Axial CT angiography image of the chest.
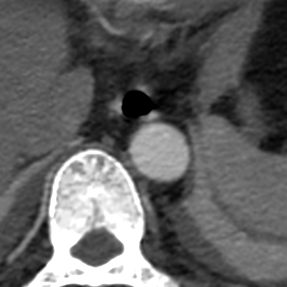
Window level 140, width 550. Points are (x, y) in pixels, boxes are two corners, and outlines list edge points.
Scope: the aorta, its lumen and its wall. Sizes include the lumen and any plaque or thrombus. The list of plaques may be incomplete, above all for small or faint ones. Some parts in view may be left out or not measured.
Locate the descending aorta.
(130, 124)-(188, 178).
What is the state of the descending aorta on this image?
Single lumen, without aneurysm or stenosis.
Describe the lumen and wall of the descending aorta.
Patent lumen: near 230 HU.